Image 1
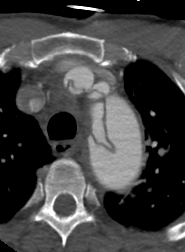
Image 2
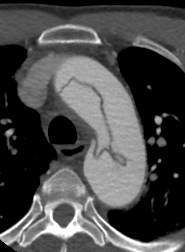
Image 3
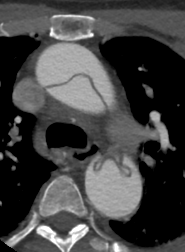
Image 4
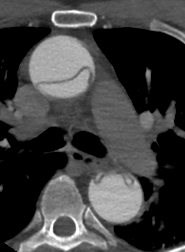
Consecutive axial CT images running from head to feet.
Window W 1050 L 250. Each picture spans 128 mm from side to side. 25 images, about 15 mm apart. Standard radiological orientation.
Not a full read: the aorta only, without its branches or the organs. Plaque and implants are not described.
Images 1-4 pass through the ascending aorta, aortic arch and descending aorta.
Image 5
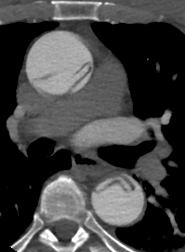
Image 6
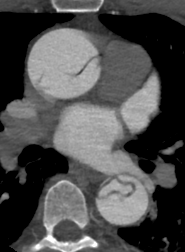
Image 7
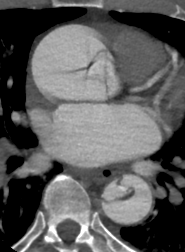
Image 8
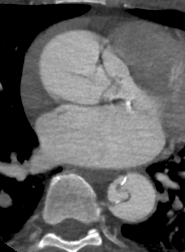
Images 5-8 pass through the ascending aorta and descending aorta.
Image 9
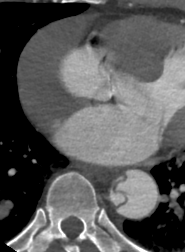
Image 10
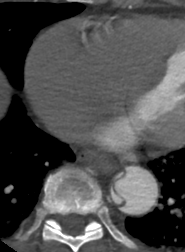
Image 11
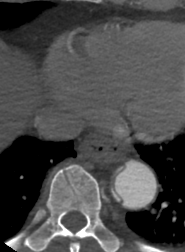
Images 9 to 11: proximal ascending aorta and descending aorta.
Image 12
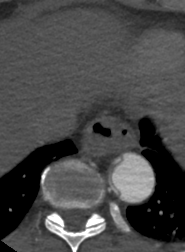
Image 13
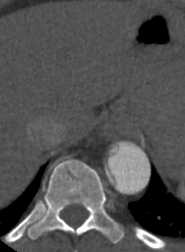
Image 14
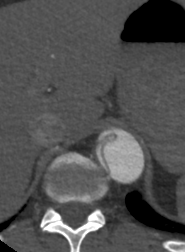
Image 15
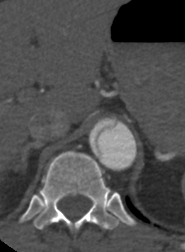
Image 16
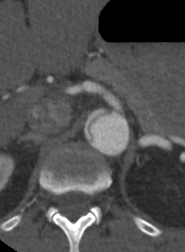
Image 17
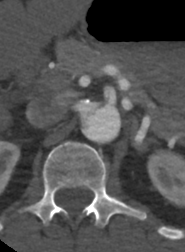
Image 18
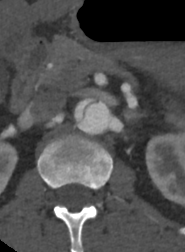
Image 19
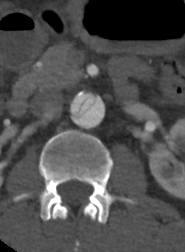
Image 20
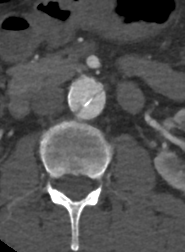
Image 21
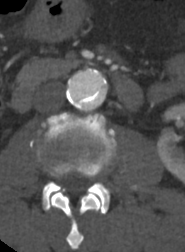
Images 19-21 pass through the abdominal aorta.
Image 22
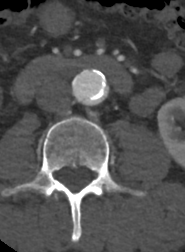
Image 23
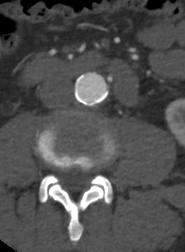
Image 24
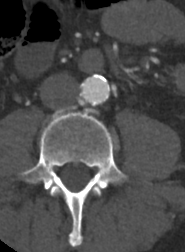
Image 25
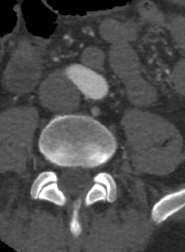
Images 22-25 pass through the abdominal aorta and aortic bifurcation.
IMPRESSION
Contrast-enhanced, arterial phase. Taken as a whole, the scan shows an untreated aortic dissection.